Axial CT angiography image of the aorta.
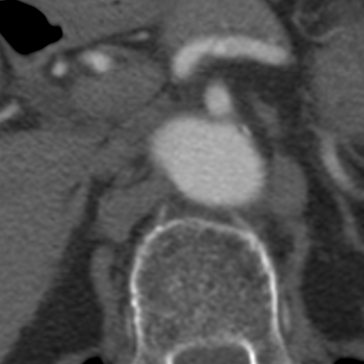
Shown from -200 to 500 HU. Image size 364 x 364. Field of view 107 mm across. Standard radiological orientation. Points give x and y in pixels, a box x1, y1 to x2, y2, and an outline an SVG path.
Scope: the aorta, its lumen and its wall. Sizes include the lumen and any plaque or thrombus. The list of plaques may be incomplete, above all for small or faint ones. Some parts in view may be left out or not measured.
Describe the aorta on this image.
Aorta outline M182 120L221 124L247 134L260 172V184L249 198L235 203H212L187 194L175 182L156 152V141L173 122Z: single lumen, without aneurysm or stenosis, about 23 mm wide, cut at a slant.